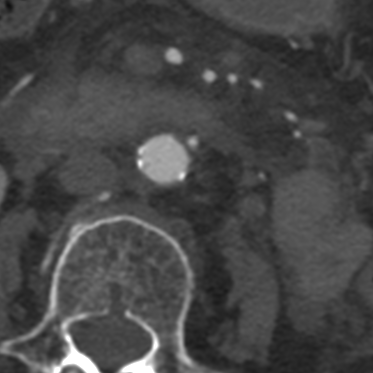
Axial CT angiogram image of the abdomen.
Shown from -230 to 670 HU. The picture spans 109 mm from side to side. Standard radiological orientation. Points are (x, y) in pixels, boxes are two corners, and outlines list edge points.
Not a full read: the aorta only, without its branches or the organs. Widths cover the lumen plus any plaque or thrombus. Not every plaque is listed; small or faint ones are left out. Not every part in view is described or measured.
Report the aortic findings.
Abdominal aorta (134, 138)-(186, 180): no aneurysm, dissection or stenosis, short axis about 12 mm (oblique cut). Contrast-filled lumen: near 340 HU. Calcified plaque: (140, 163), along the right wall; (181, 175), on the left posterior side.